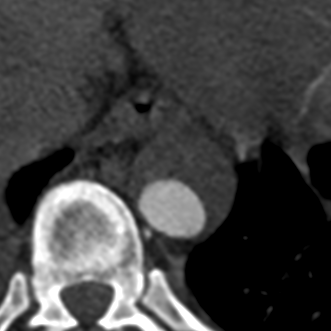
Transverse CT angiography image through the chest.
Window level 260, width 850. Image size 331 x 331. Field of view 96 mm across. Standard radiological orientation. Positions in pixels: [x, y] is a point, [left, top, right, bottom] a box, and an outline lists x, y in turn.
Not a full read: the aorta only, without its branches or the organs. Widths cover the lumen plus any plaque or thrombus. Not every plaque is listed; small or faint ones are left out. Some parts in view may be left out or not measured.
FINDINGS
Descending aorta outline [170, 135, 209, 139, 224, 151, 233, 170, 229, 209, 210, 228, 187, 237, 156, 230, 140, 212, 135, 197, 135, 170, 140, 158, 152, 144]: dissection, 30 x 29 mm. True lumen: [172, 208], on the right posterior side, near 370 HU. Non-calcified wall material: [198, 164], along the left anterior wall.
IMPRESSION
Dissection of the descending aorta.